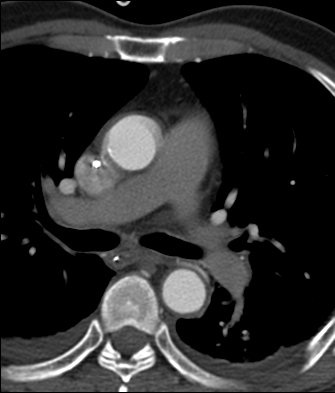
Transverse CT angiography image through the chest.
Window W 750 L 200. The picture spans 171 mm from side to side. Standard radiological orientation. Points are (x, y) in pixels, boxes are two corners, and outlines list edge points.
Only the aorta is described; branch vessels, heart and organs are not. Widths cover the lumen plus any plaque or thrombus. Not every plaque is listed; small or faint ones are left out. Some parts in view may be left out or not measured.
Aorta:
Ascending aorta outline (130, 115) (140, 115) (151, 119) (158, 128) (158, 145) (155, 148) (154, 156) (142, 168) (126, 169) (120, 165) (110, 165) (102, 155) (106, 135) (111, 127): no aneurysm, dissection or stenosis, measuring 31 by 26 mm. Lumen: near 380 HU.
Descending thoracic aorta outline (176, 270) (194, 272) (203, 284) (205, 297) (202, 304) (193, 311) (174, 311) (166, 304) (162, 296) (165, 280): not aneurysmal, dissected or narrowed, measuring 23 by 22 mm. Lumen: near 370 HU.
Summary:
No aneurysm, dissection or stenosis here.